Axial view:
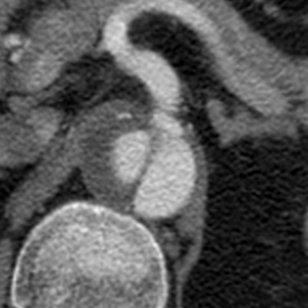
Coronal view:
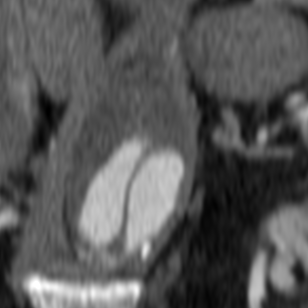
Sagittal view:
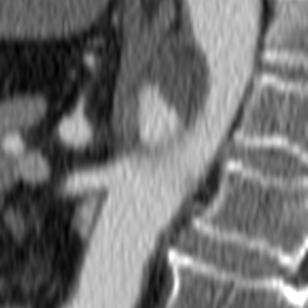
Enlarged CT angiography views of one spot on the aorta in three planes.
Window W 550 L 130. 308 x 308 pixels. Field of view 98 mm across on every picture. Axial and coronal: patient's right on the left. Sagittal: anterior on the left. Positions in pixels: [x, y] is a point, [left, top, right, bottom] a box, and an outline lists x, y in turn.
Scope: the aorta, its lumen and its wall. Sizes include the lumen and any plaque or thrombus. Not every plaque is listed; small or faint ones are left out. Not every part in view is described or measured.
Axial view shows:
Aorta [81, 112, 196, 216]: dissected, with a true and a false lumen, diameter about 35 mm. True lumen: outline [160, 112, 166, 112, 182, 127, 180, 138, 192, 150, 194, 180, 186, 201, 174, 212, 167, 216, 145, 216, 136, 212, 134, 197, 142, 183, 140, 178, 159, 153, 159, 142, 165, 132], along the left wall. False lumen: outline [134, 131, 150, 136, 150, 151, 137, 177, 123, 182, 117, 176, 113, 159, 114, 143], on the right anterior side, about 250 HU. Non-calcified plaque or thrombus: outline [134, 112, 151, 112, 150, 123, 161, 130, 161, 135, 152, 141, 154, 130, 151, 133, 134, 130, 114, 140, 114, 174, 124, 184, 135, 179, 140, 181, 133, 208, 120, 210, 101, 202, 88, 189, 81, 173, 81, 157, 92, 135, 102, 125], along the right wall.
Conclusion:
Dissection of the aorta.